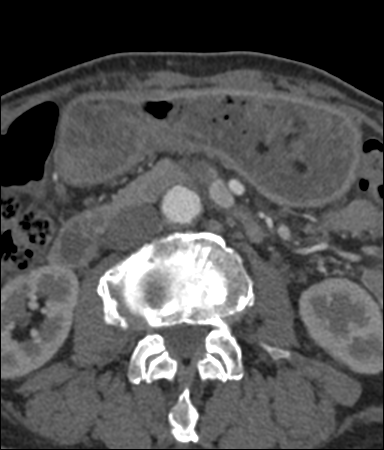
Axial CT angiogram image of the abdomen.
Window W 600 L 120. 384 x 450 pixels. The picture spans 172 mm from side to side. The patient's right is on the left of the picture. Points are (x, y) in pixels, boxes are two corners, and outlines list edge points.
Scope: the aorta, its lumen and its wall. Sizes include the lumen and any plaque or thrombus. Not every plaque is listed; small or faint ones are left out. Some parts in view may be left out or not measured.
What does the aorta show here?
Abdominal aorta: (164, 188)-(198, 222)
- finding: no aneurysm, dissection or stenosis
- size: diameter about 16 mm